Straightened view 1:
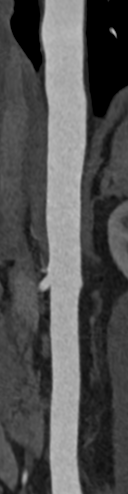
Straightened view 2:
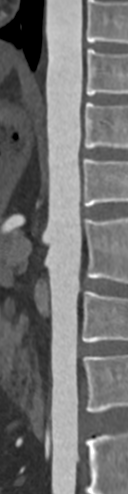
CT angiogram: the aorta straightened along its center line, two perpendicular views.
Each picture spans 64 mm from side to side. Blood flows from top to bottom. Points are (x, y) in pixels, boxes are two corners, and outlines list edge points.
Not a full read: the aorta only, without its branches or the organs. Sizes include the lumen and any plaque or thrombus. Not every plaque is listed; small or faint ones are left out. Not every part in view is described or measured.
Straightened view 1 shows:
Aorta from the descending thoracic part to the abdominal part (42, 0)-(85, 493): normal, greatest width here about 20 mm.
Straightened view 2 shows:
Aorta from the descending thoracic part to the abdominal part (43, 0)-(81, 493): unremarkable, up to about 17 mm wide on this picture.
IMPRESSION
Normal aorta here.